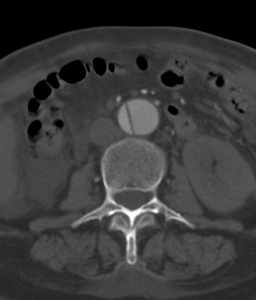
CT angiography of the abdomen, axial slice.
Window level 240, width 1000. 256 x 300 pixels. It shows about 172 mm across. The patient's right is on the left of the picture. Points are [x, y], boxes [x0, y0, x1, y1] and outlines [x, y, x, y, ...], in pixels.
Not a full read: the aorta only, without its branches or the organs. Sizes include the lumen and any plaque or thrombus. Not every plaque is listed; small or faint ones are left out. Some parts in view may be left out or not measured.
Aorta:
Abdominal aorta outline [134, 99, 145, 100, 151, 103, 156, 109, 158, 121, 152, 131, 145, 134, 128, 133, 119, 124, 119, 109, 125, 103]: dissected, with a true and a false lumen, 28 x 24 mm. True lumen: [123, 120], on the right side, near 280 HU. False lumen: outline [134, 99, 145, 100, 151, 103, 156, 109, 158, 121, 152, 131, 145, 134, 137, 134, 133, 131, 127, 102], along the left wall, near 240 HU.
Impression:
Dissection of the abdominal aorta.